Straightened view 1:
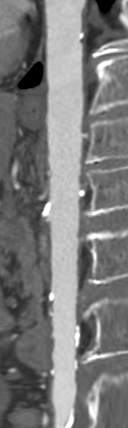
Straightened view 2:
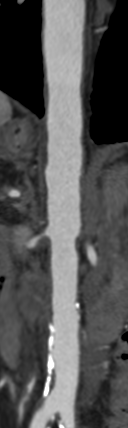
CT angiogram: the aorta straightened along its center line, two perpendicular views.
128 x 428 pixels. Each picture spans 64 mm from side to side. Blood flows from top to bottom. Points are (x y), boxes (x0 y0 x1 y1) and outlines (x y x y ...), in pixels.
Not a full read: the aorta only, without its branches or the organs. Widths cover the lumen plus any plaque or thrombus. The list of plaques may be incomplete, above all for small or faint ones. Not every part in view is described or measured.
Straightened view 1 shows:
Aorta from the descending thoracic part to the abdominal part outline (45 0 85 0 80 30 84 38 82 189 78 193 86 197 86 204 79 207 77 235 75 314 80 340 74 354 79 369 74 377 71 427 52 427 54 340 47 217 52 204 47 202): single lumen, without aneurysm or stenosis, greatest width here about 18 mm. Wall calcification: (51 296); (68 427); (77 335).
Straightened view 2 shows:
Aorta from the descending thoracic part to the abdominal part outline (43 0 83 0 84 4 79 83 80 230 74 240 80 353 74 427 48 422 42 410 50 375 48 328 53 323 52 243 43 233 49 223): not aneurysmal, dissected or narrowed, greatest width here about 20 mm. Wall calcification: (50 364); (61 427); (77 305).
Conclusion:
No aneurysm, dissection or stenosis here. Atherosclerosis, with calcified plaque.